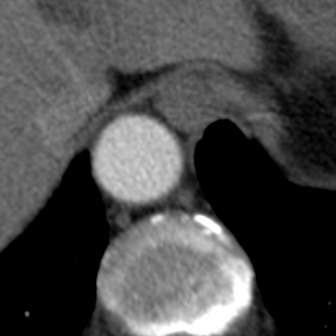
Transverse CT angiography image through the chest.
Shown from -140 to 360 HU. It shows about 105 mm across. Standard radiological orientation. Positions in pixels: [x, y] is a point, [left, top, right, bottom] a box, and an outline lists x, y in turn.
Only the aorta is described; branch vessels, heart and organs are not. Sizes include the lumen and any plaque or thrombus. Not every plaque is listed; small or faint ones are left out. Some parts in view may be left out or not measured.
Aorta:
Descending aorta [97, 117, 179, 199]: not aneurysmal, dissected or narrowed, 27 x 26 mm.
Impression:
No aneurysm, dissection or stenosis here.